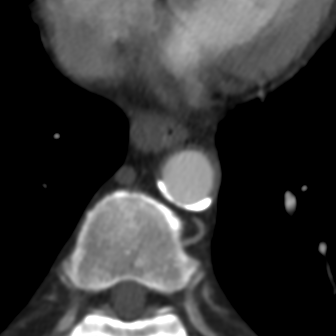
Axial CT angiography image of the chest.
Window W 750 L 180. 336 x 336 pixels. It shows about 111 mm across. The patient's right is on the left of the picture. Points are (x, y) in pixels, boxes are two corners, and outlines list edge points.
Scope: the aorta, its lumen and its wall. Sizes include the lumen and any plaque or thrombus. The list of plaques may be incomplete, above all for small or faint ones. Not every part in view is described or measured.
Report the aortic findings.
Descending thoracic aorta: (157, 147)-(219, 210)
- finding: single lumen, without aneurysm or stenosis
- size: measuring 22 by 21 mm
- lumen: (188, 175)
- wall calcification: (203, 204), on the posterior side